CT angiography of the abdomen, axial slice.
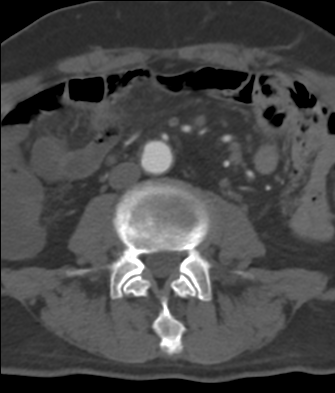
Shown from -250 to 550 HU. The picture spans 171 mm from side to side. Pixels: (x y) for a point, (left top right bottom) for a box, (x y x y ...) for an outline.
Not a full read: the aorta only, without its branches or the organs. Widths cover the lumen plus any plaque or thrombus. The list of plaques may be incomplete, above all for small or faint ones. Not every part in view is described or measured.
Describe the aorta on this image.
[{"segment": "abdominal aorta", "location": "(136 141 171 172)", "finding": "single lumen, without aneurysm or stenosis", "size": "measuring 18 by 16 mm", "lumen": "about 310 HU", "non-calcified plaque or thrombus": "outline (141 145 144 146 143 154 142 159 138 160 136 150), on the right side"}]